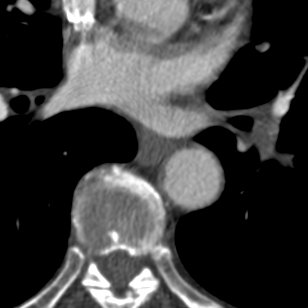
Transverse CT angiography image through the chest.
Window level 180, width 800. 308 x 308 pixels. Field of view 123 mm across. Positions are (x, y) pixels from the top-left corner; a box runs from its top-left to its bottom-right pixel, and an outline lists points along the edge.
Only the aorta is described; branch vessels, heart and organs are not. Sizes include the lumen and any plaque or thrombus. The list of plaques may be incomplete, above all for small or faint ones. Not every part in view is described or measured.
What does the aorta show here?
Descending thoracic aorta (158, 149)-(219, 206): single lumen, without aneurysm or stenosis, measuring 25 by 23 mm. Lumen: near 300 HU. Non-calcified plaque or thrombus: (161, 176), on the right side, about 80 HU.